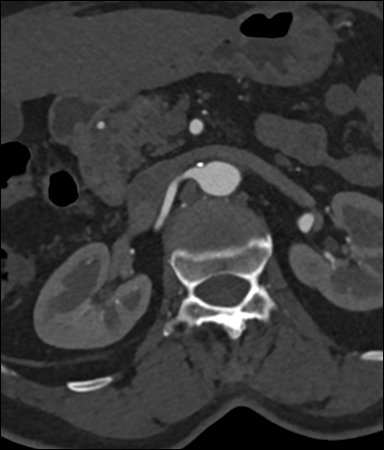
CT angiogram of the abdomen, axial slice.
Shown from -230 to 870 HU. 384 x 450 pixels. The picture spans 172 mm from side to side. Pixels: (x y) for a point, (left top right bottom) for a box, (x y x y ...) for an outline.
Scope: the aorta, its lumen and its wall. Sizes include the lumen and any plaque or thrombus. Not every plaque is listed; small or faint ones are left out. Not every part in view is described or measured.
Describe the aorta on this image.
[{"segment": "abdominal aorta", "location": "(192 162 237 194)", "finding": "single lumen, without aneurysm or stenosis", "size": "about 14 mm wide, cut at a slant", "contrast-filled lumen": "near 480 HU", "calcified plaque": "(200 164), on the right anterior side"}]